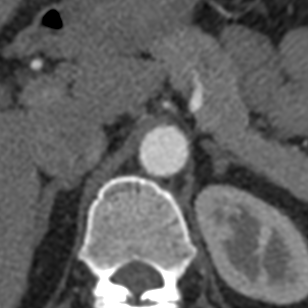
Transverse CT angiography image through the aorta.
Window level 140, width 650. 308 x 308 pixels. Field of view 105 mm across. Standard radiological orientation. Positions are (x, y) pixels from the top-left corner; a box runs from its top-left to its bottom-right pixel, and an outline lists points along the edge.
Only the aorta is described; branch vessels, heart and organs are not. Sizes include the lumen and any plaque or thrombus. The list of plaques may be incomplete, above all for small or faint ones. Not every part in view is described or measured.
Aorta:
Aorta (141, 127)-(185, 174): normal, about 16 mm across.
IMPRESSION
Normal aorta here.